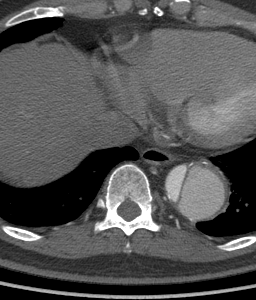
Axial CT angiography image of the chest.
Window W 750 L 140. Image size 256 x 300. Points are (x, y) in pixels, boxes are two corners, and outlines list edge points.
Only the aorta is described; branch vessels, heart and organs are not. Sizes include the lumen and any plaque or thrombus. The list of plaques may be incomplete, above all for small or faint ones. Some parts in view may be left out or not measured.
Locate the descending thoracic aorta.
(165, 160)-(224, 221).
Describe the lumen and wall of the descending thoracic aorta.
True lumen: outline (183, 164) (188, 166) (188, 168) (185, 171) (182, 181) (183, 186) (180, 187) (176, 199) (173, 201) (165, 188) (165, 182) (173, 168), along the right anterior wall, near 290 HU. False lumen: outline (195, 165) (206, 168) (218, 176) (223, 185) (224, 199) (220, 207) (210, 216) (191, 221) (179, 210) (178, 202) (176, 200) (180, 189) (185, 184) (184, 181) (189, 176) (188, 169), along the left posterior wall, near 200 HU.
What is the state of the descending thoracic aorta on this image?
Dissection, with two lumens.